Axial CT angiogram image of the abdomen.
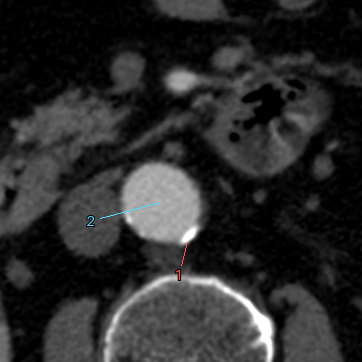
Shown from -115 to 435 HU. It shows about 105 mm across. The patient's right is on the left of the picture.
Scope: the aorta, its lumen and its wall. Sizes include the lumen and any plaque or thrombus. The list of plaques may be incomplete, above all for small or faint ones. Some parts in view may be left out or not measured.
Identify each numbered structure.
1. Calcified plaque in the abdominal aorta.
2. Patent lumen of the abdominal aorta.
No aneurysm, dissection or stenosis here. Calcified plaque.